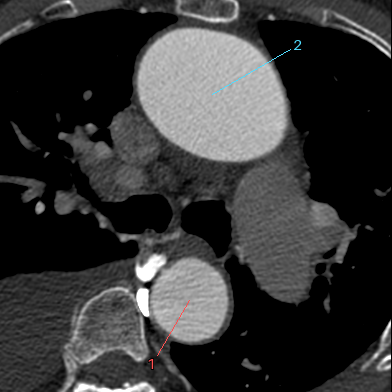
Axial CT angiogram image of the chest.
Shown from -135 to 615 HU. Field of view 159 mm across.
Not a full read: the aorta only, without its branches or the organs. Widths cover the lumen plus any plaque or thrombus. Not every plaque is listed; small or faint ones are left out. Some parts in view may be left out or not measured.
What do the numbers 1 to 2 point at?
1. Lumen of the descending thoracic aorta.
2. Lumen of the ascending aorta.
Aneurysm of the ascending aorta. Mild dilatation of the descending thoracic aorta.